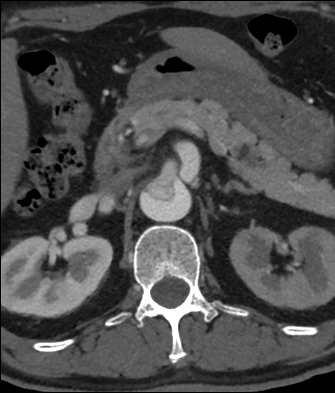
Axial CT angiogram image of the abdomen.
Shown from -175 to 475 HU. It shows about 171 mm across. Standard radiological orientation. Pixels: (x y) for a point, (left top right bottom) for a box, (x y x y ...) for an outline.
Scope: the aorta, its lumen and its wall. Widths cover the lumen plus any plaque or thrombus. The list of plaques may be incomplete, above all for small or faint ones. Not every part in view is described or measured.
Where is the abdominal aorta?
(140 164 192 220).
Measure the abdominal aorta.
Measuring 32 by 24 mm.
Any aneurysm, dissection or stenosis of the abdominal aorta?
Dissection.
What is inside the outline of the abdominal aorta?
True lumen: outline (166 164 174 165 176 177 169 182 172 189 168 196 160 201 155 201 147 197 146 193 149 185 159 179), on the right anterior side. False lumen: (174 207), on the posterior side, near 290 HU.